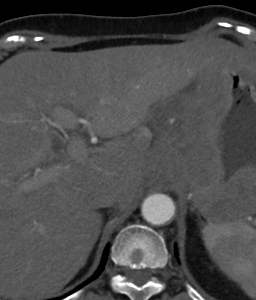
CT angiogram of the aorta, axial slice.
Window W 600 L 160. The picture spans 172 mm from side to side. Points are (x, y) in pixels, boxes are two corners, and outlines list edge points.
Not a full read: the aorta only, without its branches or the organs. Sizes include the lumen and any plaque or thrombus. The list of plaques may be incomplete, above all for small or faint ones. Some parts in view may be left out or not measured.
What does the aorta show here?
Aorta (143, 195)-(175, 225): no aneurysm, dissection or stenosis, measuring 22 by 21 mm. Contrast-filled lumen: about 270 HU.